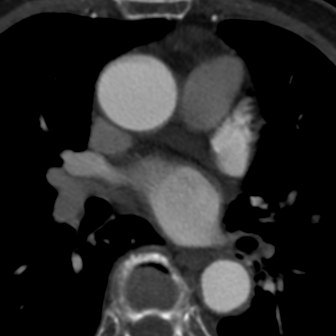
Transverse CT angiogram image through the chest.
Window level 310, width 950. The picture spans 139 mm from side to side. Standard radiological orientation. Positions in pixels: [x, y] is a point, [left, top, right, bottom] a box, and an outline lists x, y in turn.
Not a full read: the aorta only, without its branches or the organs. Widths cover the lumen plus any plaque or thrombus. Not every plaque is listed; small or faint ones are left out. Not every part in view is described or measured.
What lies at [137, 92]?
Lumen of the proximal ascending aorta.
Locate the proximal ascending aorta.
Outline [128, 54, 145, 54, 158, 59, 175, 80, 175, 107, 172, 115, 157, 128, 147, 131, 123, 128, 113, 123, 98, 103, 97, 84, 102, 72, 108, 64].
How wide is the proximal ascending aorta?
About 33 mm across.
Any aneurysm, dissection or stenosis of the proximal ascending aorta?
No aneurysm, dissection or stenosis.
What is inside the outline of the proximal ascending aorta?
Lumen: about 430 HU.
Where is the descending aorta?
Outline [217, 260, 237, 261, 249, 276, 246, 301, 228, 312, 210, 309, 202, 296, 202, 273, 210, 263].
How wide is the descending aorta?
Diameter about 22 mm.
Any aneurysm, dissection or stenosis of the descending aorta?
Single lumen, without aneurysm or stenosis.
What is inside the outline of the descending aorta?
Lumen: about 470 HU.